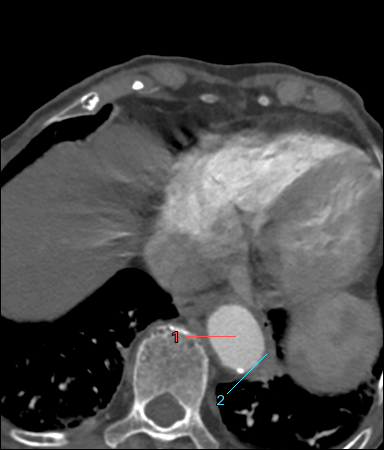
CT angiography of the aorta, axial slice.
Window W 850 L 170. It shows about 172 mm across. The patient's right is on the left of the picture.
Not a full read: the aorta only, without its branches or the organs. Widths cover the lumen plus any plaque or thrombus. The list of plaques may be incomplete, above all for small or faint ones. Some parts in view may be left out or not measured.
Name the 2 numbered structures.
1. Contrast-filled lumen of the aorta.
2. Non-calcified plaque or thrombus in the aorta.
No aneurysm, dissection or stenosis here. Atherosclerosis, with non-calcified plaque or thrombus.